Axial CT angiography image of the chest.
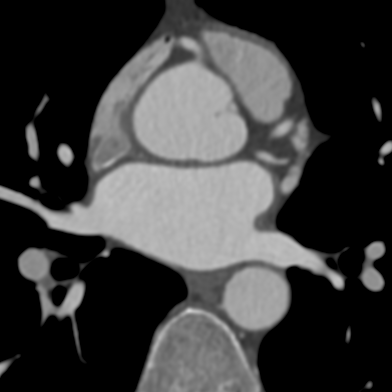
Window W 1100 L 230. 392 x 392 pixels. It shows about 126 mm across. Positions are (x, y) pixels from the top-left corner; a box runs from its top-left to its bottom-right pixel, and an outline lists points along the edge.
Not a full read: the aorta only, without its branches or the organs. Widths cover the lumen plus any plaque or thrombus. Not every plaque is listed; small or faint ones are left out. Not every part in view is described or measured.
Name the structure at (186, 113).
Contrast-filled lumen of the proximal ascending aorta.
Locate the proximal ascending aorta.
(133, 65)-(243, 161).
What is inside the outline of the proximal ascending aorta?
Contrast-filled lumen: near 430 HU.
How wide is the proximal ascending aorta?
About 31 mm wide, cut at a slant.
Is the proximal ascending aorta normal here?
Not aneurysmal, dissected or narrowed.
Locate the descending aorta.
(223, 267)-(286, 328).
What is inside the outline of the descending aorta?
Contrast-filled lumen: about 380 HU.
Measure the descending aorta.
About 21 mm across.
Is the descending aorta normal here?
Not aneurysmal, dissected or narrowed.